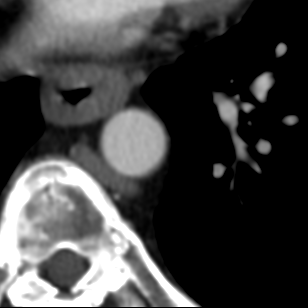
CT angiogram of the chest, axial slice.
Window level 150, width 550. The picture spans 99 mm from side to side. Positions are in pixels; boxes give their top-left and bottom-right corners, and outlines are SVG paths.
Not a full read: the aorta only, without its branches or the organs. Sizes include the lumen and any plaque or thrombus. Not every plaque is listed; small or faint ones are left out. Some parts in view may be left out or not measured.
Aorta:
Descending aorta x1=102 y1=110 x2=163 y2=174: single lumen, without aneurysm or stenosis, about 21 mm across.
Summary:
No aneurysm, dissection or stenosis here.